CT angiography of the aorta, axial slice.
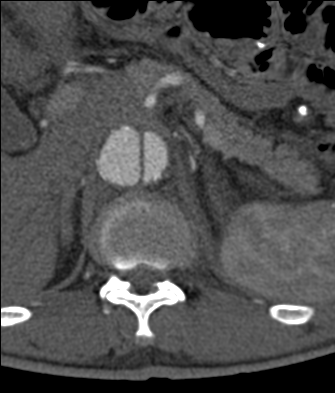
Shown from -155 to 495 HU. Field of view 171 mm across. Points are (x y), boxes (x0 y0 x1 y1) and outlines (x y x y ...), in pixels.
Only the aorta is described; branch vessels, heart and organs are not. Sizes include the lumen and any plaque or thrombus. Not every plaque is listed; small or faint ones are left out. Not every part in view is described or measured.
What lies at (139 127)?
Non-calcified wall material in the aorta.
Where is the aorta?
(98 122 167 188).
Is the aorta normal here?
Dissection, with two lumens.
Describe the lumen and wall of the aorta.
True lumen: outline (145 132 152 132 159 137 164 143 167 156 164 168 154 173 148 181 144 180), on the left side. False lumen: (120 157), on the right side, about 240 HU. Non-calcified wall material: (139 127), along the left anterior wall, near 60 HU.
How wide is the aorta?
Diameter about 35 mm.